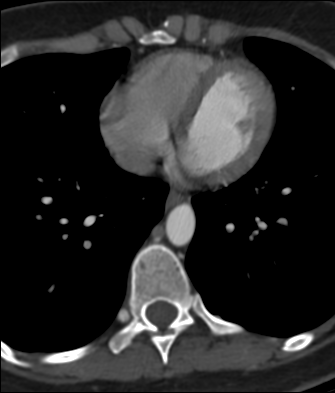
Transverse CT angiogram image through the chest.
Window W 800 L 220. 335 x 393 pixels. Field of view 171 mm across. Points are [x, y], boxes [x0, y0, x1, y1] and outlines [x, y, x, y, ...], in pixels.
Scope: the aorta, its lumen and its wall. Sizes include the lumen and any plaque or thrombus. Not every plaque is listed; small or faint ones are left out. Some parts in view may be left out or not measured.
Findings:
Descending thoracic aorta [166, 204, 194, 244]: unremarkable, short axis about 14 mm (oblique cut). Patent lumen: about 370 HU.
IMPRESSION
Normal aorta here.